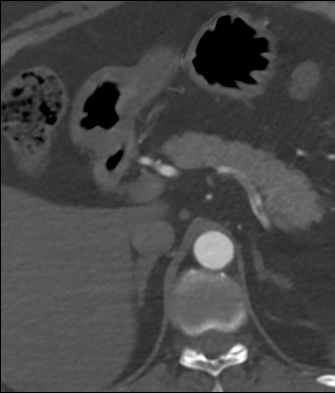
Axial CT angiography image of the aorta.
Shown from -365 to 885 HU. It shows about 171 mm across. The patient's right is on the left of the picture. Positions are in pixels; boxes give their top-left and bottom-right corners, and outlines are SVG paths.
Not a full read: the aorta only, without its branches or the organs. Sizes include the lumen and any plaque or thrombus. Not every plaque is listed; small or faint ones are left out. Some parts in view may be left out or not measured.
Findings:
Aorta x1=194 y1=231 x2=233 y2=269: single lumen, without aneurysm or stenosis, about 20 mm across.
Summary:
No aneurysm, dissection or stenosis here.